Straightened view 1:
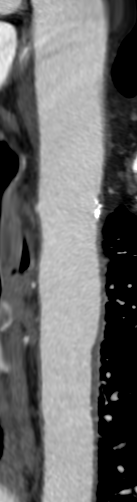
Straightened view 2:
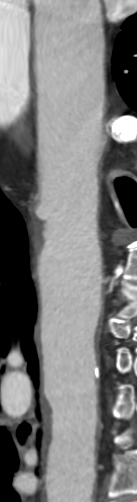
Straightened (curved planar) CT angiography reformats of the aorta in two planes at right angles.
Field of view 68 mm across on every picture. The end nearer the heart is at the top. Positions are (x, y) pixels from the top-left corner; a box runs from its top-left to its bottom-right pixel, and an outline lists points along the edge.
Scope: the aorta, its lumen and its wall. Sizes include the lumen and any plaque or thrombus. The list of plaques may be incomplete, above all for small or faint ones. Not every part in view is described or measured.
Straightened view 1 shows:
Aorta from the ascending part to the descending thoracic part outline (32, 0) (100, 0) (105, 29) (98, 91) (100, 214) (94, 227) (96, 331) (103, 338) (91, 444) (91, 466) (97, 469) (89, 501) (43, 501) (44, 413) (35, 402) (42, 389) (44, 237) (36, 208) (42, 133): slightly wide in the ascending part (borderline), with no dissection or stenosis, up to about 35 mm wide on this picture. Non-calcified wall material: (39, 400); (42, 424); outline (97, 333) (103, 338) (99, 344) (100, 383) (96, 391) (97, 431) (94, 433) (90, 415) (93, 407) (90, 405) (89, 397) (90, 351). Calcified plaque: (97, 212).
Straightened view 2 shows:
Aorta from the ascending part to the descending thoracic part outline (34, 0) (98, 0) (99, 4) (103, 102) (94, 219) (101, 282) (94, 329) (101, 384) (95, 395) (90, 501) (49, 501) (42, 486) (45, 431) (39, 375) (43, 367) (36, 326) (43, 300) (35, 240) (42, 164): no aneurysm, dissection or stenosis, up to about 33 mm wide on this picture. Non-calcified wall material: (40, 233); (48, 419). Calcified plaque: (96, 371).
Conclusion:
Borderline calibre of the ascending aorta. Atherosclerosis, with calcified plaque and non-calcified plaque or thrombus.